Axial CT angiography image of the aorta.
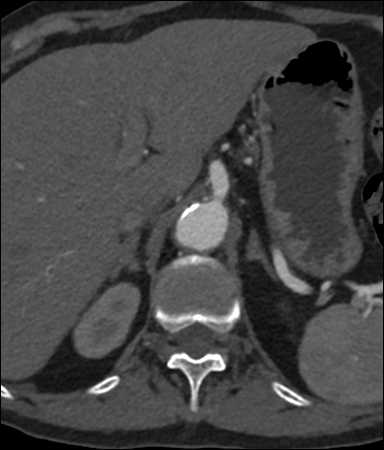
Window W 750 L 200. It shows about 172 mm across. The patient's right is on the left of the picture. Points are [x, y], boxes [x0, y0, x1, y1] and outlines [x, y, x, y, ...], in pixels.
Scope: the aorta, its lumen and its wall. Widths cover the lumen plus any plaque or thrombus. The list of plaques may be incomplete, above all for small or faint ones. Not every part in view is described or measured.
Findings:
Aorta outline [200, 198, 218, 198, 224, 204, 227, 209, 227, 228, 222, 241, 212, 248, 188, 251, 173, 241, 173, 232, 182, 213]: no aneurysm, dissection or stenosis, short axis about 21 mm (oblique cut). Lumen: near 300 HU. Wall calcification: [193, 207], along the right anterior wall.
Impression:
No aneurysm, dissection or stenosis here. Atherosclerosis, with calcified plaque.